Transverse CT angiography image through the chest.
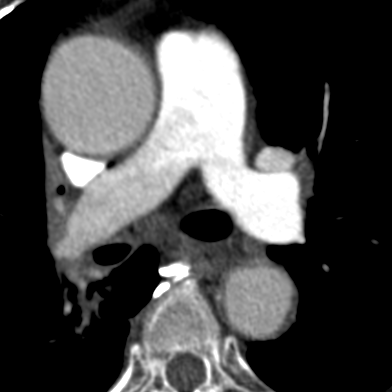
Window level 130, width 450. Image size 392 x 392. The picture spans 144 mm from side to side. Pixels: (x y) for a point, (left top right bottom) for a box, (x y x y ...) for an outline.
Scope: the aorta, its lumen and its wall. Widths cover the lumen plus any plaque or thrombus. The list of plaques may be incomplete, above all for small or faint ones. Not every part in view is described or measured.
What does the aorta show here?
Ascending aorta outline (84 36 109 38 127 47 147 65 152 78 154 106 151 118 130 144 112 153 70 150 55 135 46 117 44 78 47 66 64 43): wider than usual, diameter about 42 mm.
Descending aorta outline (254 262 269 262 285 269 297 283 300 293 300 308 293 325 280 336 268 340 247 338 237 332 226 319 223 308 223 293 230 275): not aneurysmal, dissected or narrowed, 29 x 29 mm. Lumen: (257 299). Non-calcified wall material: outline (282 268 297 283 300 293 298 316 286 332 263 340 264 334 277 329 290 307 292 288 280 272), on the left side, about 30 HU.